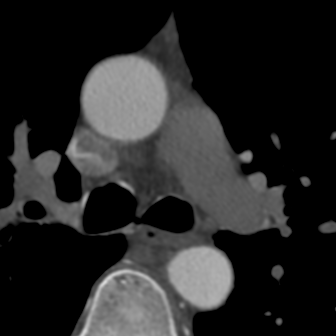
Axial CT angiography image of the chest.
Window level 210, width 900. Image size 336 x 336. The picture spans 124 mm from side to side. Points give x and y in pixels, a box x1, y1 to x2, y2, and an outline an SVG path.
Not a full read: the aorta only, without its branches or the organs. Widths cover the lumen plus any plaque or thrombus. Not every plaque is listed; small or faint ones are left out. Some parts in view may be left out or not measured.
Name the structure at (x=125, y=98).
Patent lumen of the ascending aorta.
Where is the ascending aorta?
x1=85 y1=57 x2=165 y2=138.
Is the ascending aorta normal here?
Not aneurysmal, dissected or narrowed.
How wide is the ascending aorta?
31 x 30 mm.
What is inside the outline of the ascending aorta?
Patent lumen: near 300 HU.
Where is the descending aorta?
x1=170 y1=248 x2=229 y2=306.
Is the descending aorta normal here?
No aneurysm, dissection or stenosis.
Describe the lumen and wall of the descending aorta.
Patent lumen: near 350 HU.
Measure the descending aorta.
Measuring 24 by 21 mm.